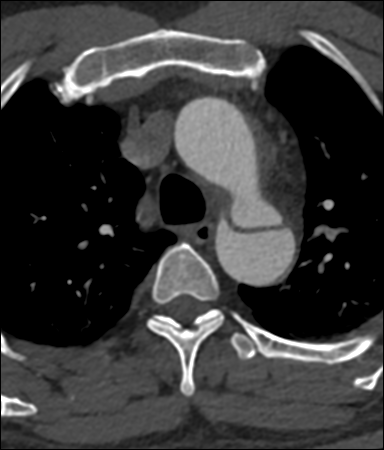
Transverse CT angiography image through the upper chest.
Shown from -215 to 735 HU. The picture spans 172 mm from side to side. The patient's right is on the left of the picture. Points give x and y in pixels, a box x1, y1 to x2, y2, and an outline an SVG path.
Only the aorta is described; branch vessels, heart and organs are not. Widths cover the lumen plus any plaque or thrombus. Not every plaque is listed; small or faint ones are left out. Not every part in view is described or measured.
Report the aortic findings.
Aortic arch: outline M204 98L226 101L242 116L254 144L258 195L278 213L282 225L293 237L288 265L264 284L239 281L222 266L216 236L219 224L231 212L233 194L192 168L176 146V123L182 109Z
- finding: partly dissected
- size: cut lengthwise, about 32 mm wide
- true lumen: outline M204 98L226 101L242 116L254 144L257 177L255 184L258 196L278 213L281 218L278 224L254 227L236 224L231 215L234 203L231 191L198 173L180 155L176 146V123L179 115L186 105Z
- false lumen: (x=255, y=257), about 340 HU